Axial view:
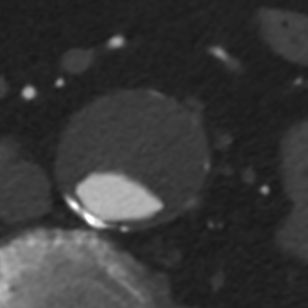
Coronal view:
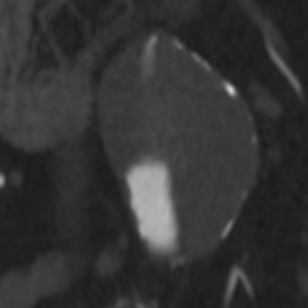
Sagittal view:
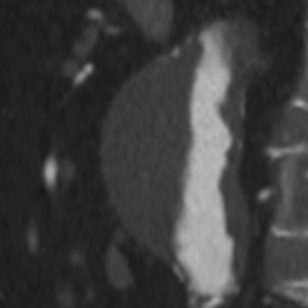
CT angiogram close-ups of the aorta: axial, coronal and sagittal.
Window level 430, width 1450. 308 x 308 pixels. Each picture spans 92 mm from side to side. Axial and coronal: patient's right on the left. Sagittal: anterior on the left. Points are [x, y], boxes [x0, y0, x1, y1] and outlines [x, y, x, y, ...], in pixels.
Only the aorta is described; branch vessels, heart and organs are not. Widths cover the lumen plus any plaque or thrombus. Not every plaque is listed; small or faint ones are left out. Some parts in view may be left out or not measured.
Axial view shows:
Abdominal aorta [60, 88, 200, 228]: aneurysm, about 42 mm across. Lumen: outline [97, 170, 123, 171, 156, 195, 162, 201, 162, 209, 145, 219, 103, 223, 76, 196, 76, 185], on the posterior side, about 700 HU. Non-calcified plaque or thrombus: [144, 137]. Calcified plaque: [89, 218], along the right posterior wall.
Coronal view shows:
Abdominal aorta [98, 32, 256, 265]: aneurysmal, greatest width here about 40 mm. Lumen: [153, 193]. Non-calcified plaque or thrombus: [170, 112]. Calcified plaque: [230, 89].
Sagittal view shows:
Abdominal aorta [94, 23, 256, 307]: aneurysm, up to about 39 mm wide on this picture. Lumen: [203, 245]. Non-calcified plaque or thrombus: [145, 150]; [240, 41].
Impression:
Aneurysm of the abdominal aorta. Calcified and non-calcified wall material.